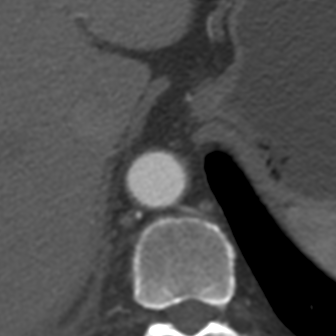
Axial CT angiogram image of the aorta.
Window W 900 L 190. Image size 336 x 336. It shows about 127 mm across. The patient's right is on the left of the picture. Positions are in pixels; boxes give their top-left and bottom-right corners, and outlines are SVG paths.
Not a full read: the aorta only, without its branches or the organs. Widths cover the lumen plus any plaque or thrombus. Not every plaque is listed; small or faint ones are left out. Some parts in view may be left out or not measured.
FINDINGS
Aorta outline M152 154L168 156L183 174L181 190L168 203L149 205L139 199L130 186V171L134 165Z: not aneurysmal, dissected or narrowed, diameter about 20 mm.
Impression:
No aneurysm, dissection or stenosis here.